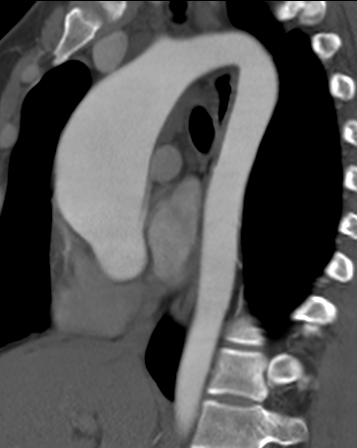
Oblique sagittal (candy-cane) CT angiogram reformat of the thoracic aorta.
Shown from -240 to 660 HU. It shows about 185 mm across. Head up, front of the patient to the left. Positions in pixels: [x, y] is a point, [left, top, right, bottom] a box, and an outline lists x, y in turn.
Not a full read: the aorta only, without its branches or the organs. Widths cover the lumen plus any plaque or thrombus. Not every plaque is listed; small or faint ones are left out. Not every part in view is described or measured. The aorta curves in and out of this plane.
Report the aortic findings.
[{"segment": "aorta from the ascending part to the arch", "location": "outline [216, 34, 224, 34, 221, 64, 202, 71, 184, 87, 155, 136, 140, 203, 140, 211, 144, 214, 63, 214, 56, 197, 57, 155, 68, 124, 92, 89, 164, 38, 191, 41]", "finding": "aneurysmal dilatation", "size": "up to about 46 mm wide on this picture"},
{"segment": "aorta from the arch to the descending thoracic part", "location": "outline [225, 34, 246, 36, 267, 56, 274, 71, 275, 95, 243, 184, 227, 304, 194, 414, 190, 423, 181, 428, 181, 421, 177, 418, 177, 392, 182, 361, 199, 305, 205, 208, 214, 167, 235, 106, 240, 77, 238, 64, 222, 64]", "finding": "single lumen, without aneurysm or stenosis", "size": "up to about 19 mm wide on this picture"}]